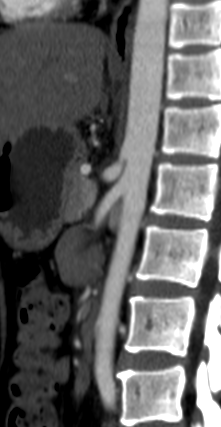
Sagittal CT angiogram reformat of the abdominal aorta.
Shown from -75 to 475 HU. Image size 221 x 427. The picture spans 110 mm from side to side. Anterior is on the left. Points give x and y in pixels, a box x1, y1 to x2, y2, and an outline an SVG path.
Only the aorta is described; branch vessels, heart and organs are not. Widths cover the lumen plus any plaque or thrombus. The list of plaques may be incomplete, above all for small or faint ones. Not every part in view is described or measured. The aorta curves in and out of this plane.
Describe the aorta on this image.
[{"segment": "aorta from the descending thoracic part to the abdominal part", "location": "outline M140 0H166L160 98L144 207L119 295L111 340L113 385L99 386L96 378L98 319L121 230L123 197L112 190L126 166L120 153L127 136L134 35Z", "finding": "normal", "size": "greatest width here about 15 mm"}]